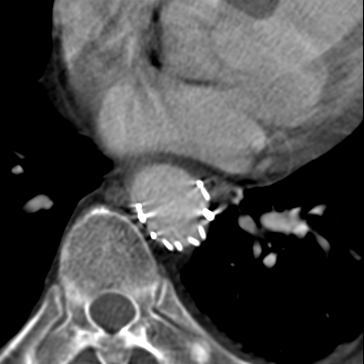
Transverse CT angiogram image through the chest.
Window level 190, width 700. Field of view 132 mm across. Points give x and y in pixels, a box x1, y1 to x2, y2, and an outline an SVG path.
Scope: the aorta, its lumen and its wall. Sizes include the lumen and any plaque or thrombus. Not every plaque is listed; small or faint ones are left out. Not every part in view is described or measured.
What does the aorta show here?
Descending aorta x1=130 y1=164 x2=201 y2=241: single lumen, without aneurysm or stenosis, about 23 mm wide, cut at a slant. Patent lumen: about 270 HU. Bright stent struts ring the lumen.